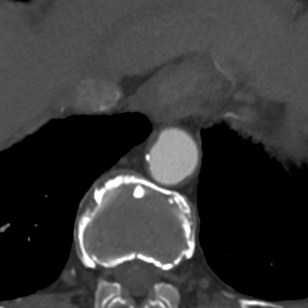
Axial CT angiogram image of the aorta.
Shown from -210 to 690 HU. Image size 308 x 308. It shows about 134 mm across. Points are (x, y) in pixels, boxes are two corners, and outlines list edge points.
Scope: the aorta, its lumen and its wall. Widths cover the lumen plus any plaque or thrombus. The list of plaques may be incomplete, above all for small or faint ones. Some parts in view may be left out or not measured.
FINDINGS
Aorta (146, 129)-(199, 182): single lumen, without aneurysm or stenosis, diameter about 24 mm. Contrast-filled lumen: about 380 HU. Non-calcified wall material: outline (157, 134) (159, 140) (148, 155) (148, 144), on the right anterior side.
Impression:
No aneurysm, dissection or stenosis here. Atherosclerosis, with non-calcified plaque or thrombus.